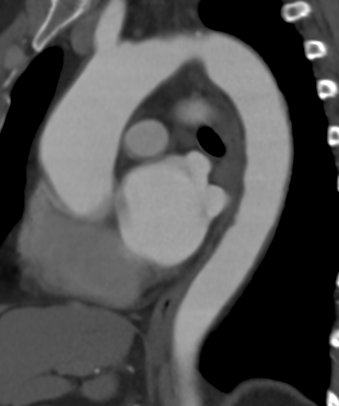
CT angiography, oblique sagittal view along the aortic arch.
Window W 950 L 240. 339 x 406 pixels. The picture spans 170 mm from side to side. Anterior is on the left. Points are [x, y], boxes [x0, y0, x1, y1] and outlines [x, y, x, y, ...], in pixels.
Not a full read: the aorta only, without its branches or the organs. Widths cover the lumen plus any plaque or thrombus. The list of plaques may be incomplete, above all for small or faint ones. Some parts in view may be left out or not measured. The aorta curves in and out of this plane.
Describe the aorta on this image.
Aorta from the ascending part to the descending thoracic part [40, 32, 289, 405]: borderline in width in the ascending part, below aneurysm size; no dissection or stenosis, greatest width here about 37 mm.